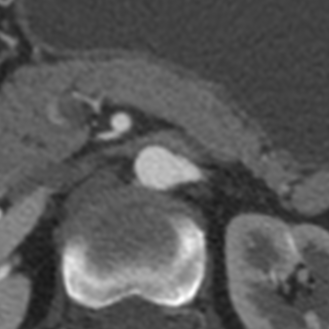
CT angiogram of the aorta, axial slice.
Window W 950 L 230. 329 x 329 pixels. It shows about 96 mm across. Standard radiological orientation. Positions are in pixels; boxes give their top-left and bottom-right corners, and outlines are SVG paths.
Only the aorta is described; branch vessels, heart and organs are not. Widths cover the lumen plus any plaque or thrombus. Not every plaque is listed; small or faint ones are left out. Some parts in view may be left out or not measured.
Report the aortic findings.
[{"segment": "aorta", "location": "x1=138 y1=149 x2=180 y2=185", "finding": "normal", "size": "13 x 11 mm"}]